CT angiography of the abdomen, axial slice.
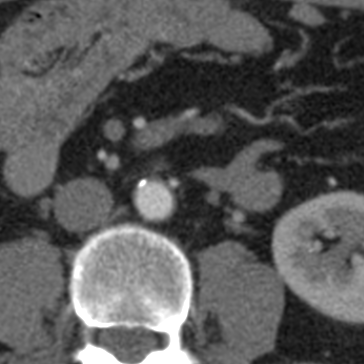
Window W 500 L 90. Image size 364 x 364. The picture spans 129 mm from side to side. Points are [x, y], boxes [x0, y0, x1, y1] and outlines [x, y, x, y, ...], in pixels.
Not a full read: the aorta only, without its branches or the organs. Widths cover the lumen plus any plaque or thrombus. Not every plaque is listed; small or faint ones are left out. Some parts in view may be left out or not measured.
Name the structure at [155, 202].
Lumen of the abdominal aorta.
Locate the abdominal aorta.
[132, 174, 178, 223].
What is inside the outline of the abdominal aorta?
Lumen: [155, 202]. Non-calcified wall material: [169, 186], along the left anterior wall. Wall calcification: [142, 183], along the right anterior wall.
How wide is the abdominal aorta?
19 x 16 mm.
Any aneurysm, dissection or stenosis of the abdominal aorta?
No aneurysm, dissection or stenosis.